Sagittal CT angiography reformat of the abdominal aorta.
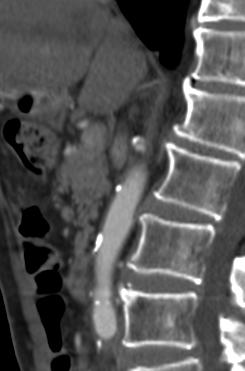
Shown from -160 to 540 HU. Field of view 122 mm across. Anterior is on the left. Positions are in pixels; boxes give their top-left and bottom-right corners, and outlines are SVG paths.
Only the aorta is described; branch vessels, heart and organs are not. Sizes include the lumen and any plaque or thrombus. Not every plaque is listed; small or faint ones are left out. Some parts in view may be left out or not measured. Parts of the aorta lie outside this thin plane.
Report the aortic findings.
Abdominal aorta: outline M137 160L150 165L145 187L109 270V287L117 299L111 304L116 329L97 333L91 296L92 289L99 287L95 239L117 194L115 187Z
- finding: single lumen, without aneurysm or stenosis
- size: greatest width here about 12 mm
- patent lumen: outline M107 297L109 300L104 302L114 311L116 329L114 333H97L93 310L95 306L100 305L101 299Z; outline M133 170L137 171L135 174L137 176L140 172L143 174L141 192L133 209L132 222L129 224L109 270V294L96 297L95 291L99 287L97 255L106 245L104 240L107 235L103 227L117 192L123 189Z
- non-calcified plaque or thrombus: (x=112, y=298); (x=144, y=165)
- wall calcification: (x=97, y=302); (x=99, y=240); (x=118, y=188)